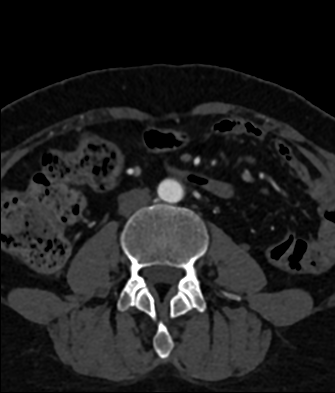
CT angiogram of the abdomen, axial slice.
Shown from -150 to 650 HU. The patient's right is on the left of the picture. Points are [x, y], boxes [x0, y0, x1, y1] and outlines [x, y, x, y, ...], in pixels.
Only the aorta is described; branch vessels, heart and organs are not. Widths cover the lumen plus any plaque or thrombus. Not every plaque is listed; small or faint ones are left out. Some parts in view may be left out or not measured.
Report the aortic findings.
Abdominal aorta [159, 180, 181, 201]: not aneurysmal, dissected or narrowed.